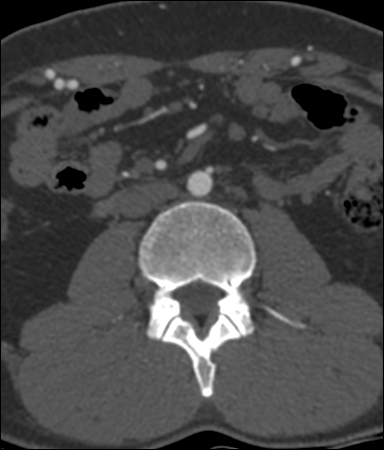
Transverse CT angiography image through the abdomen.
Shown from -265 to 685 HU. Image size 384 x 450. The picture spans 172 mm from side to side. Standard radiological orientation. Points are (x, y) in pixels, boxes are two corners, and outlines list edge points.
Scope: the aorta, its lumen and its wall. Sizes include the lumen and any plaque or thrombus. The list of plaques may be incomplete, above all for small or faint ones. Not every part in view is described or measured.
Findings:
Abdominal aorta (189, 173)-(209, 194): single lumen, without aneurysm or stenosis, measuring 10 by 9 mm.
Impression:
No aneurysm, dissection or stenosis here.